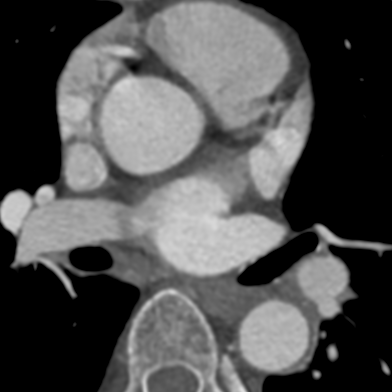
Axial CT angiography image of the chest.
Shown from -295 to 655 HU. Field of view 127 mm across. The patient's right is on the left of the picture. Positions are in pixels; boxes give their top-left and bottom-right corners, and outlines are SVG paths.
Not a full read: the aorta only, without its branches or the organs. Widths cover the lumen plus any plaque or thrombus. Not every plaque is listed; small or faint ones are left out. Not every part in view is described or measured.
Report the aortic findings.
Ascending aorta: x1=100 y1=77 x2=202 y2=174
- finding: single lumen, without aneurysm or stenosis
- size: measuring 33 by 31 mm
Descending aorta: x1=241 y1=301 x2=308 y2=370
- finding: not aneurysmal, dissected or narrowed
- size: about 23 mm across